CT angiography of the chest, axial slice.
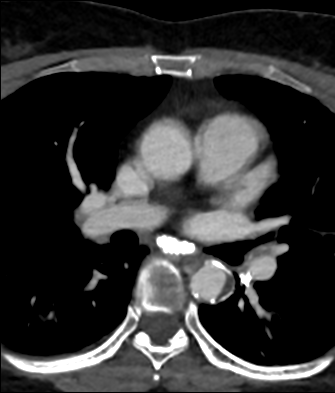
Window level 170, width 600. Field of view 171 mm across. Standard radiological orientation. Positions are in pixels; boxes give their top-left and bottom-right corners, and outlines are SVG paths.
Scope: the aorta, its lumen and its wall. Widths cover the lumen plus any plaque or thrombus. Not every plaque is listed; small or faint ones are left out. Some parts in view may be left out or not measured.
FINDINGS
Ascending aorta x1=147 y1=124 x2=190 y2=178: not aneurysmal, dissected or narrowed, about 22 mm wide, cut at a slant.
Descending aorta x1=190 y1=259 x2=227 y2=302: no aneurysm, dissection or stenosis, short axis about 17 mm (oblique cut). Lumen: outline M206 263L224 271L222 287L215 297L209 300L200 297L199 293L190 285L191 278Z, about 280 HU. Wall calcification: (x=196, y=295), on the right posterior side; (x=212, y=301), on the posterior side; (x=218, y=264), along the left anterior wall.
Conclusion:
No aneurysm, dissection or stenosis here. Atherosclerosis, with calcified plaque.